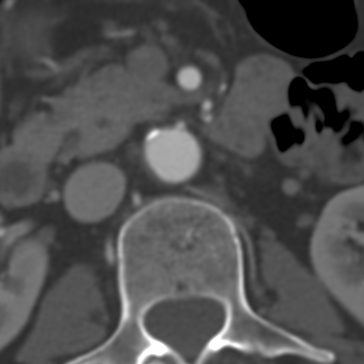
Axial CT angiogram image of the abdomen.
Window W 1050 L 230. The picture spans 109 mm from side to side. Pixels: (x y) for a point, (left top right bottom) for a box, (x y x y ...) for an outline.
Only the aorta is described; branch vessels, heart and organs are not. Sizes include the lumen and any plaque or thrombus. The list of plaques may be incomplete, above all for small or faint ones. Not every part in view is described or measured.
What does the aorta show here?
Abdominal aorta (145 126 200 181): single lumen, without aneurysm or stenosis, 18 x 16 mm. Wall calcification: (153 134), on the right anterior side.